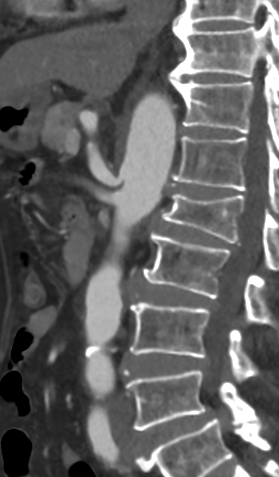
CT angiography of the abdomen, sagittal view.
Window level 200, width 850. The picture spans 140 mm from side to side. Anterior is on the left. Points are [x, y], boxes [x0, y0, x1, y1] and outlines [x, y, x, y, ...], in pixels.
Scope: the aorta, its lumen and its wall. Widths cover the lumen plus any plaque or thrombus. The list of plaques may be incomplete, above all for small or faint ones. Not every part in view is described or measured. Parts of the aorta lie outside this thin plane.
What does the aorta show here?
Aorta from the diaphragm to the abdominal part outline [147, 95, 158, 95, 172, 106, 175, 147, 160, 199, 139, 219, 144, 222, 139, 232, 126, 237, 132, 238, 132, 242, 117, 243, 112, 223, 118, 221, 117, 207, 110, 202, 110, 194, 121, 189, 122, 184, 113, 183, 113, 179, 120, 173, 125, 158, 133, 113]: single lumen, without aneurysm or stenosis, greatest width here about 24 mm. Non-calcified wall material: outline [138, 222, 143, 222, 143, 227, 135, 235, 126, 235, 125, 230], about 70 HU.
Abdominal aorta [85, 264, 121, 399]: not aneurysmal, dissected or narrowed, up to about 18 mm wide on this picture. Wall calcification: [89, 351].